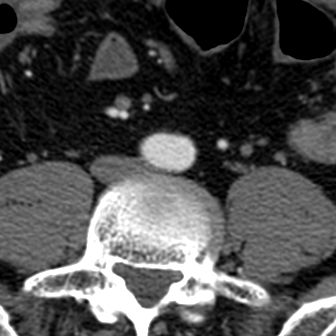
CT angiogram of the abdomen, axial slice.
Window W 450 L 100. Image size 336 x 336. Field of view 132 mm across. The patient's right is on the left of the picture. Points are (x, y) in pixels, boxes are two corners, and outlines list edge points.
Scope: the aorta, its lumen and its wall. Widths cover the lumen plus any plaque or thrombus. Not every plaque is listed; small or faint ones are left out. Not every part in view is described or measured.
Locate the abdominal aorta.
(142, 135)-(194, 169).
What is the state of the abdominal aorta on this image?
Without aneurysm or stenosis.
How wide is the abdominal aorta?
At or near the bifurcation, short axis about 14 mm.
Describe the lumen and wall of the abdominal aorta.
Lumen: about 230 HU.